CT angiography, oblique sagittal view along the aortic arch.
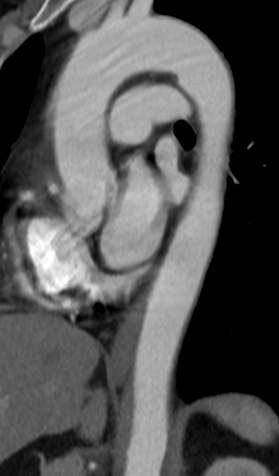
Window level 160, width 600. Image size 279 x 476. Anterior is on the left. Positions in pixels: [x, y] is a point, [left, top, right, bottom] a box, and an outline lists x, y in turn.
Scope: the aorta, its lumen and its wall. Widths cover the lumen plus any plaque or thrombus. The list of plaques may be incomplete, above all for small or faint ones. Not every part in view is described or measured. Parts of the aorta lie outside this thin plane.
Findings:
Aorta from the ascending part to the diaphragm [48, 9, 232, 475]: no dissection or stenosis seen.
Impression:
No dissection or stenosis here.